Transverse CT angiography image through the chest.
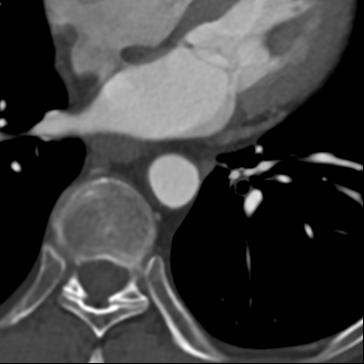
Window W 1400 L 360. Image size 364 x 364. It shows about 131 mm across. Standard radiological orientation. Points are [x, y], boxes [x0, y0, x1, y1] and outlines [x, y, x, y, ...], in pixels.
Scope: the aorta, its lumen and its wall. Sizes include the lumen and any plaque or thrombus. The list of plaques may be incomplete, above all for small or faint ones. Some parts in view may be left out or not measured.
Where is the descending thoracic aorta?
[147, 154, 198, 207].
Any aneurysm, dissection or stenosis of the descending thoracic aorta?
Single lumen, without aneurysm or stenosis.
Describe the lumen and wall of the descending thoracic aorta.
Lumen: near 610 HU.
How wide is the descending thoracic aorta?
Diameter about 19 mm.